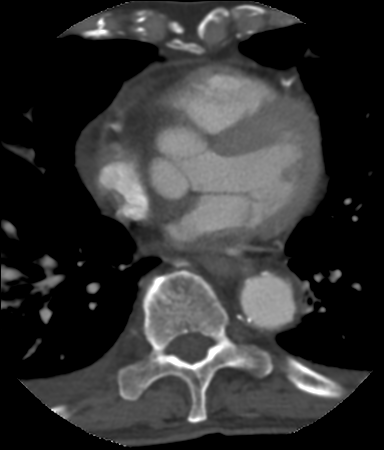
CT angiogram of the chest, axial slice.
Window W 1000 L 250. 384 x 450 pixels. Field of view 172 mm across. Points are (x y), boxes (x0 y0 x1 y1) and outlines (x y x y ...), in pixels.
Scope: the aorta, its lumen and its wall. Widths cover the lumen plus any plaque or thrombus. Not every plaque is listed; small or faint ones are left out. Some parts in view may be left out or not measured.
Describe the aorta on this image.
Descending thoracic aorta outline (263 270 286 272 300 286 302 308 287 326 258 326 245 319 242 305 245 280): not aneurysmal, dissected or narrowed, measuring 28 by 26 mm. Contrast-filled lumen: (270 300), near 370 HU. Non-calcified plaque or thrombus: outline (270 270 286 272 300 286 302 308 296 318 293 318 291 285 272 275), along the left anterior wall. Calcified plaque: (249 319), on the right posterior side.